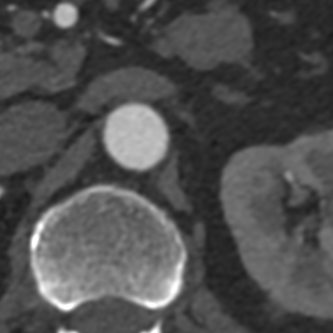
CT angiography of the abdomen, axial slice.
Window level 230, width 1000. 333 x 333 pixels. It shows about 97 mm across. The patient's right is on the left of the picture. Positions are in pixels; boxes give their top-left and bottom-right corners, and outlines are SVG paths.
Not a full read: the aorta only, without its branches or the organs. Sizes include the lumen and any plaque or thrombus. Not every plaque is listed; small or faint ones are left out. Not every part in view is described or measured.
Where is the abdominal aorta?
x1=104 y1=105 x2=167 y2=168.
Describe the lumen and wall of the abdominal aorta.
Contrast-filled lumen: about 450 HU.
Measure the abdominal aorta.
Measuring 20 by 18 mm.
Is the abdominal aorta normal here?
Not aneurysmal, dissected or narrowed.